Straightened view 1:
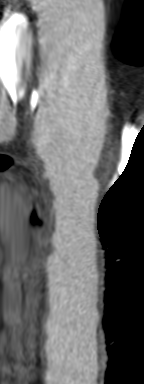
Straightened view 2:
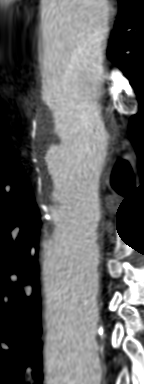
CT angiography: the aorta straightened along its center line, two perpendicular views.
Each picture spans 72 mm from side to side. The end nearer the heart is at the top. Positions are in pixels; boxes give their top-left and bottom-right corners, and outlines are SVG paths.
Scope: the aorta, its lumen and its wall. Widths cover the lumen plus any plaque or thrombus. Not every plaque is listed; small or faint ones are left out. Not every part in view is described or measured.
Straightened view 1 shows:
Aorta from the ascending part to the descending thoracic part x1=28 y1=0 x2=111 y2=383: borderline calibre in the ascending part; not dissected or narrowed, greatest width here about 38 mm. Non-calcified plaque or thrombus: (x=36, y=161); (x=99, y=338); (x=105, y=152). Calcified plaque: (x=34, y=97).
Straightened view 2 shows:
Aorta from the ascending part to the descending thoracic part x1=31 y1=0 x2=110 y2=383: borderline in width in the ascending part, below aneurysm size; no dissection or stenosis, greatest width here about 36 mm. Non-calcified plaque or thrombus: (x=45, y=135); (x=49, y=226). Calcified plaque: (x=47, y=216); (x=100, y=331).
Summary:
Borderline calibre of the ascending aorta. Atherosclerosis, with calcified and non-calcified wall material.